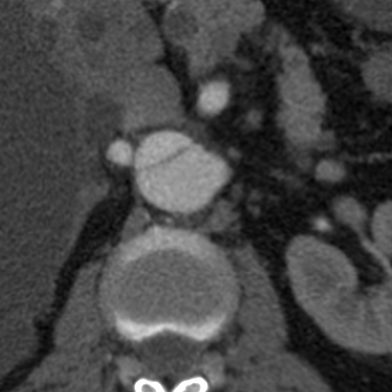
Transverse CT angiogram image through the abdomen.
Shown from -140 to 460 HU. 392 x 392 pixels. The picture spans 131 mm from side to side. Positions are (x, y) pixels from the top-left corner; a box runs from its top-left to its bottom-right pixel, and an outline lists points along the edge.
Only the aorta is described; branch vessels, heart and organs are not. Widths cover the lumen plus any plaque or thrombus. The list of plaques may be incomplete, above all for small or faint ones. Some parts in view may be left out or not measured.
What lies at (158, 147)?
True lumen of the abdominal aorta.
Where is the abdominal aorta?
Outline (165, 131) (187, 137) (212, 160) (204, 202) (195, 209) (165, 209) (140, 190) (136, 154) (151, 135).
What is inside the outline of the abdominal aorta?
True lumen: outline (165, 131) (187, 137) (190, 145) (181, 146) (156, 164) (138, 168) (136, 154) (142, 144) (151, 135), on the right anterior side. False lumen: (178, 184), on the left posterior side, about 220 HU.
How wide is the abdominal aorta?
28 x 24 mm.
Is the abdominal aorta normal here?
Dissection, with two lumens.